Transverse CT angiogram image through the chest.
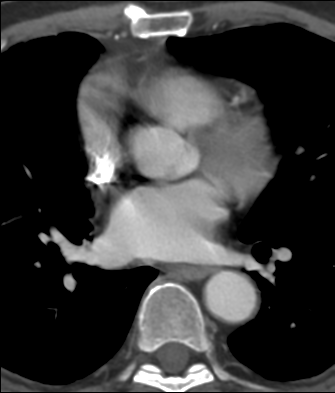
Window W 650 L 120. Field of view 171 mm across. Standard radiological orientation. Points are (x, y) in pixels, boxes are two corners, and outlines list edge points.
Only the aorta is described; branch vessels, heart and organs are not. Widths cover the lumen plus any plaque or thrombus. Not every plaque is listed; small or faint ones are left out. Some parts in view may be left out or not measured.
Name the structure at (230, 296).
Lumen of the descending aorta.
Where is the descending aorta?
(207, 271)-(254, 320).
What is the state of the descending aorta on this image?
Not aneurysmal, dissected or narrowed.
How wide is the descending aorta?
27 x 24 mm.
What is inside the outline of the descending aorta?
Lumen: about 260 HU.